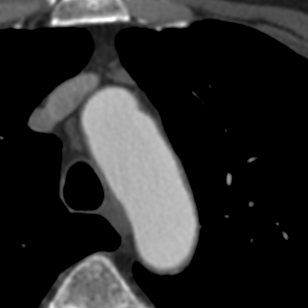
CT angiogram of the upper chest, axial slice.
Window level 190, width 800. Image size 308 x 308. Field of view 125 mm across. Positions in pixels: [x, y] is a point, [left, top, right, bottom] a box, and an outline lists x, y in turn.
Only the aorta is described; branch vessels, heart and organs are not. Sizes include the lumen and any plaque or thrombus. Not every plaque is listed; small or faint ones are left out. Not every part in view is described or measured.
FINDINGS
Aortic arch outline [108, 87, 127, 90, 135, 98, 137, 107, 153, 120, 171, 151, 183, 185, 190, 195, 196, 219, 195, 237, 188, 256, 174, 268, 157, 269, 139, 254, 133, 226, 126, 211, 91, 153, 81, 123, 81, 114, 91, 97]: no aneurysm, dissection or stenosis, seen along its length, about 28 mm in width.
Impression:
No aneurysm, dissection or stenosis here.